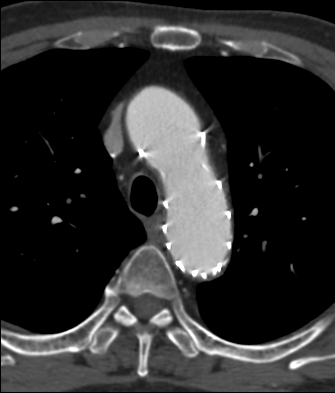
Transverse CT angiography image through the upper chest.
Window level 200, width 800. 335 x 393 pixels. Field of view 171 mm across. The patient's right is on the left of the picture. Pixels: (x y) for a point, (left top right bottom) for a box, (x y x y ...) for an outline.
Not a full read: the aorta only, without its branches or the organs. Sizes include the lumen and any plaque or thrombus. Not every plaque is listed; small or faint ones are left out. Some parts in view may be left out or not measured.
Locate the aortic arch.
Outline (150 86 169 90 192 109 205 143 206 159 199 166 226 200 224 211 230 246 226 254 211 265 207 274 188 271 172 255 172 242 166 236 166 219 172 203 168 193 169 173 146 150 134 146 127 129 128 105).
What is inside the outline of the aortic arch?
Patent lumen: near 380 HU. Bright stent struts ring the lumen.
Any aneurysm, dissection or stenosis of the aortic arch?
Not aneurysmal, dissected or narrowed.
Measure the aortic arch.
Seen along its length, about 32 mm in width.